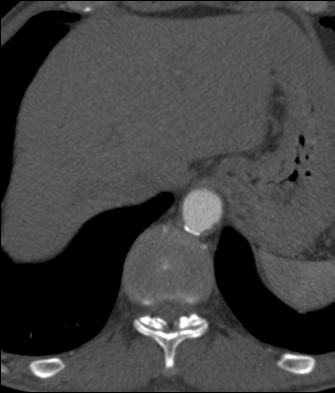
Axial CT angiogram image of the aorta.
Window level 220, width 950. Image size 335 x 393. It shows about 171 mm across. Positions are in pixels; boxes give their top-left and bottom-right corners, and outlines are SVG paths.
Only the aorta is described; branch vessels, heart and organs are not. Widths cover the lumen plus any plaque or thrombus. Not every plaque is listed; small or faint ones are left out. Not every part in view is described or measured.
FINDINGS
Aorta x1=183 y1=190 x2=220 y2=235: not aneurysmal, dissected or narrowed, short axis about 19 mm (oblique cut). Contrast-filled lumen: near 350 HU. Calcified plaque: (x=187, y=229), along the right posterior wall.
IMPRESSION
No aneurysm, dissection or stenosis here. Atherosclerosis, with calcified plaque.